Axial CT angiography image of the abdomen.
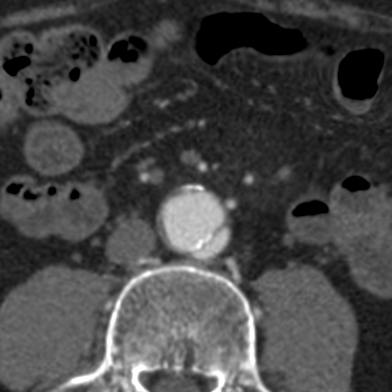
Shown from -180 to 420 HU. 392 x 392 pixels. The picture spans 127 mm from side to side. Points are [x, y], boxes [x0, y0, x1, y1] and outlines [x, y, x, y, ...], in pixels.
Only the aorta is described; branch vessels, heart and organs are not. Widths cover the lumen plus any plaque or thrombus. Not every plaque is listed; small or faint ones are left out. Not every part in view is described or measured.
FINDINGS
Abdominal aorta outline [185, 184, 202, 184, 223, 211, 227, 241, 208, 257, 195, 257, 177, 249, 166, 234, 164, 205]: dissection, measuring 24 by 20 mm. True lumen: [190, 215], near 260 HU. False lumen: [215, 246], on the left posterior side, about 260 HU.
Impression:
Dissection of the abdominal aorta.